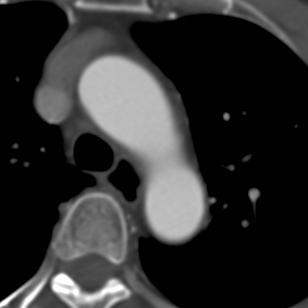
Axial CT angiogram image of the upper chest.
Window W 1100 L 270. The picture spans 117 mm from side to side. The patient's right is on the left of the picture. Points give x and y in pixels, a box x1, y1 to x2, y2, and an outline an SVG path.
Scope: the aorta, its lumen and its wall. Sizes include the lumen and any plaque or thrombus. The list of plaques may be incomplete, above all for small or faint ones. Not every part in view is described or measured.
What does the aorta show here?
Aortic arch outline M101 58H121L141 68L154 81L167 104L172 133L176 138L177 159L195 176L202 194V214L195 228L184 237H164L152 226L146 211L152 163L108 133L92 117L81 99V78L85 70Z: unremarkable, seen along its length, about 26 mm in width. Patent lumen: about 530 HU.